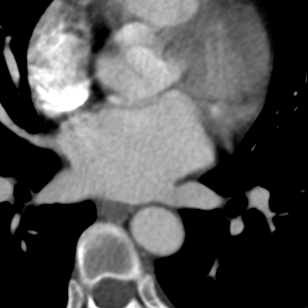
Transverse CT angiogram image through the chest.
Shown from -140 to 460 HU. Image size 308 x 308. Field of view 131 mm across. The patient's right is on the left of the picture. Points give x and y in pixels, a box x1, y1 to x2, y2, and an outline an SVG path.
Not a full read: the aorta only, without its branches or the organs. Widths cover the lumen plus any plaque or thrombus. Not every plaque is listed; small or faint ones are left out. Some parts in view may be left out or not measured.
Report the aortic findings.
Descending thoracic aorta: x1=131 y1=208 x2=181 y2=253
- finding: normal
- size: 23 x 18 mm